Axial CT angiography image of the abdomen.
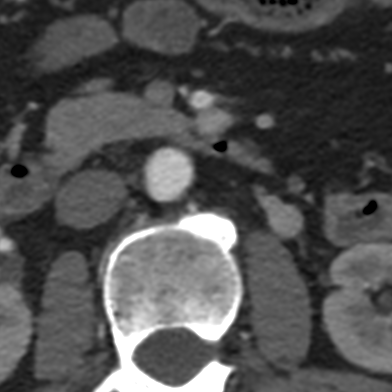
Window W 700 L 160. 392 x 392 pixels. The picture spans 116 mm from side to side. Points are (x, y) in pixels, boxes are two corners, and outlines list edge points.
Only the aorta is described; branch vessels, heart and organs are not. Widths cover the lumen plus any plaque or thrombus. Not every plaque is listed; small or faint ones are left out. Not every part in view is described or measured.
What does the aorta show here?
[{"segment": "abdominal aorta", "location": "(150, 151)-(189, 197)", "finding": "unremarkable", "size": "measuring 14 by 12 mm", "lumen": "near 320 HU"}]